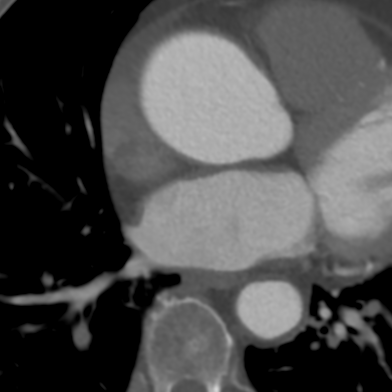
Transverse CT angiography image through the chest.
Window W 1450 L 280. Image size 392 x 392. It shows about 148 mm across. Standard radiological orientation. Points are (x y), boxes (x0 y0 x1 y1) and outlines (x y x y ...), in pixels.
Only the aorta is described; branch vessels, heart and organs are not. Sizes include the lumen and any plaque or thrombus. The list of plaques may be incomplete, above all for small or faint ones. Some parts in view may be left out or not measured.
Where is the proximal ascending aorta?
Outline (186 31 204 31 229 40 270 81 277 92 278 102 293 124 293 138 282 151 267 158 234 163 203 163 177 153 150 128 139 99 145 63 157 45).
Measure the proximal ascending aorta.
Measuring 61 by 45 mm.
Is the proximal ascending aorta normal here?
Aneurysmal.
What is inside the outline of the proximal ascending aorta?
Lumen: about 540 HU.
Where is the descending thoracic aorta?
Outline (254 281 287 281 298 292 302 315 294 327 275 337 260 337 240 321 237 298 240 291).
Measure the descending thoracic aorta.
Measuring 25 by 22 mm.
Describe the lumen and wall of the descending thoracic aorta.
Lumen: near 530 HU.
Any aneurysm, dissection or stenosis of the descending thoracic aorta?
Single lumen, without aneurysm or stenosis.